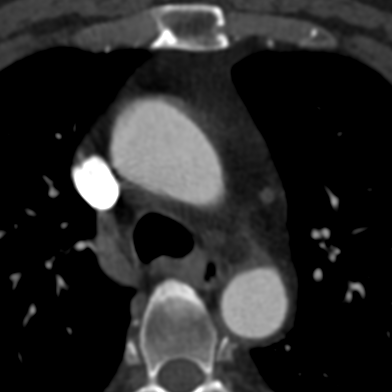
Axial CT angiography image of the chest.
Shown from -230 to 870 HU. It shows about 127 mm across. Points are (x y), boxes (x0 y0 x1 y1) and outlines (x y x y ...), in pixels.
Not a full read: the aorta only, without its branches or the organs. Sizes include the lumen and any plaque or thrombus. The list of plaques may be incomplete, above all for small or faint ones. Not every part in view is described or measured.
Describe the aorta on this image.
Ascending aorta (111 100 222 205): no aneurysm, dissection or stenosis, short axis about 28 mm (oblique cut). Patent lumen: about 470 HU.
Descending thoracic aorta (221 268 286 337): no aneurysm, dissection or stenosis, 24 x 21 mm.